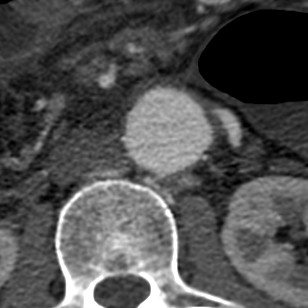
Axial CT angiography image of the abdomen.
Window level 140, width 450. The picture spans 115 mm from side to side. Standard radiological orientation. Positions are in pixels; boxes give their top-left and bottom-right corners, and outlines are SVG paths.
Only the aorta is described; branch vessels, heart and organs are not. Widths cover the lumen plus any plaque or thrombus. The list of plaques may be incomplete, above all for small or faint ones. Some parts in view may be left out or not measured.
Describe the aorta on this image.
Abdominal aorta: outline M165 79L194 86L214 109L216 130L211 147L202 160L169 177H157L151 171L140 168L127 155L120 133L129 101L147 84Z
- finding: aneurysm
- size: about 36 mm across
- contrast-filled lumen: about 200 HU
- non-calcified plaque or thrombus: (x=195, y=94), on the left anterior side